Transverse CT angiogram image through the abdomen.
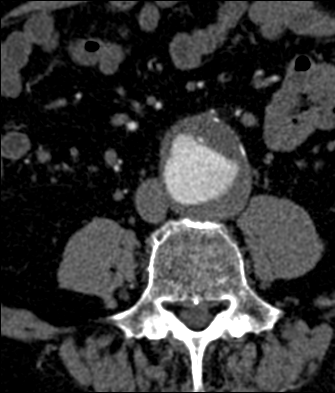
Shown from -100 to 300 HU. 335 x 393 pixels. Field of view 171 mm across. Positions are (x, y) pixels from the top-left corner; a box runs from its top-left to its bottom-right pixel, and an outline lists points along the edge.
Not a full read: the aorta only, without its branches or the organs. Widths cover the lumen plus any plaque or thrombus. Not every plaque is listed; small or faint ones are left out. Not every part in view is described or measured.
FINDINGS
Abdominal aorta (161, 117)-(252, 222): aneurysmal, 56 x 46 mm. Patent lumen: outline (180, 135) (191, 136) (198, 144) (219, 153) (236, 165) (236, 172) (230, 184) (227, 184) (226, 188) (216, 197) (197, 203) (182, 203) (172, 197) (166, 187) (165, 165) (172, 156) (174, 140), about 200 HU. Non-calcified wall material: (219, 136), nearly circumferential.
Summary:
Aneurysm of the abdominal aorta. Non-calcified plaque or thrombus.